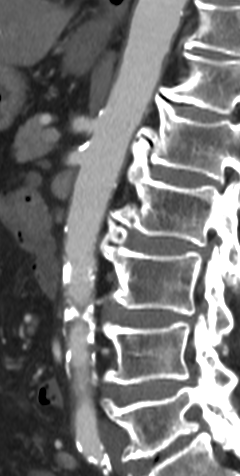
Sagittal CT angiogram reformat of the abdominal aorta.
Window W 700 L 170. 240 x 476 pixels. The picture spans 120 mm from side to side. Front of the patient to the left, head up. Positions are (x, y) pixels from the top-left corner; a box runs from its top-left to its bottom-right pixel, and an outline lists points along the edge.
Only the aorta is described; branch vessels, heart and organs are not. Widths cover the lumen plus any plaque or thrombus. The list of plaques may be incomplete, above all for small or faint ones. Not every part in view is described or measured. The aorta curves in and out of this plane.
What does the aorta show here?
Aorta from the descending thoracic part to the abdominal part outline (136, 0) (187, 5) (151, 107) (122, 156) (103, 232) (97, 234) (97, 428) (71, 428) (74, 397) (61, 303) (66, 202) (81, 167) (77, 161) (92, 137) (90, 122) (108, 102) (121, 67): not aneurysmal, dissected or narrowed, up to about 23 mm wide on this picture. Patent lumen: (140, 64), near 290 HU. Non-calcified plaque or thrombus: (68, 327); (75, 393); (92, 391). Calcified plaque: (65, 276); (68, 315); (68, 356); (90, 339); (92, 277); (93, 356).